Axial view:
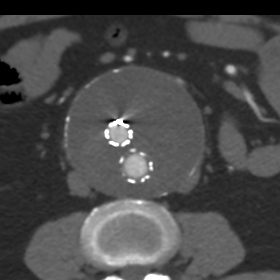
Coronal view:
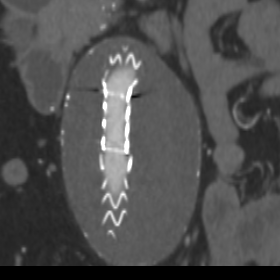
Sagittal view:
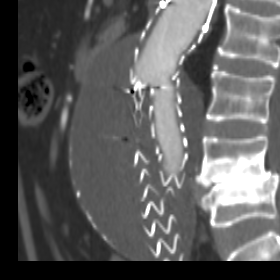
CT angiography close-ups of the aorta: axial, coronal and sagittal.
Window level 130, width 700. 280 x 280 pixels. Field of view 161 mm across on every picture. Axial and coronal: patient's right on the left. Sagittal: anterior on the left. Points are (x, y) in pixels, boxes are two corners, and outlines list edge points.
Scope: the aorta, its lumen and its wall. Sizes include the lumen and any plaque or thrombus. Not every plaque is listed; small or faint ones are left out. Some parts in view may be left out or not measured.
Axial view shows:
Abdominal aorta (64, 64)-(201, 196): aneurysmal, measuring 79 by 76 mm. Patent lumen: (116, 134); (135, 167), on the posterior side. Non-calcified wall material: (164, 119), around most of the circumference, about 20 HU.
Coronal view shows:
Abdominal aorta (61, 37)-(199, 265): aneurysmal dilatation, greatest width here about 75 mm. Patent lumen: (119, 82). Non-calcified wall material: (163, 148). A stent is in place; its struts show as bright spots around the lumen.
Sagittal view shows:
Abdominal aorta (159, 0)-(214, 45): no dissection or stenosis seen; the true width is hard to judge on this cut, only partly in this plane. Bright stent struts ring the lumen.
Abdominal aorta (68, 7)-(202, 260): aneurysmal, up to about 74 mm wide on this picture. Patent lumen: (159, 56). Non-calcified wall material: (108, 174). A stent is in place; its struts show as bright spots around the lumen.
Summary:
Aneurysm of the abdominal aorta. Non-calcified plaque or thrombus.